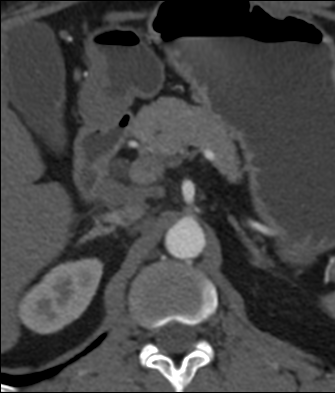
Axial CT angiogram image of the aorta.
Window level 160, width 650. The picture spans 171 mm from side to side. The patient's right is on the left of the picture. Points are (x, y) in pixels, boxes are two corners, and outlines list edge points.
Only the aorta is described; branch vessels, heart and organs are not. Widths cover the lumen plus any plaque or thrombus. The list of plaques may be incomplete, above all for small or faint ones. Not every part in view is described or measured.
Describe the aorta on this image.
[{"segment": "aorta", "location": "outline (185, 217) (190, 217) (201, 230) (203, 245) (194, 256) (180, 257) (169, 249) (166, 238) (169, 231)", "finding": "unremarkable", "size": "20 x 19 mm"}]